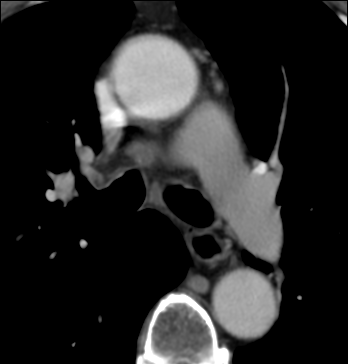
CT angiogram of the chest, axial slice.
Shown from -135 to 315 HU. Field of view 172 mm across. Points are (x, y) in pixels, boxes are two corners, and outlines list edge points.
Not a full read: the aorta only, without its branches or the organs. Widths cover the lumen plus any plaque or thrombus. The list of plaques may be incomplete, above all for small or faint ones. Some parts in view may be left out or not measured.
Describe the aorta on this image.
Ascending aorta (111, 37)-(196, 117): wider than usual, 42 x 40 mm. Patent lumen: about 190 HU.
Descending thoracic aorta (215, 272)-(274, 335): wider than usual, diameter about 31 mm. Patent lumen: about 160 HU.